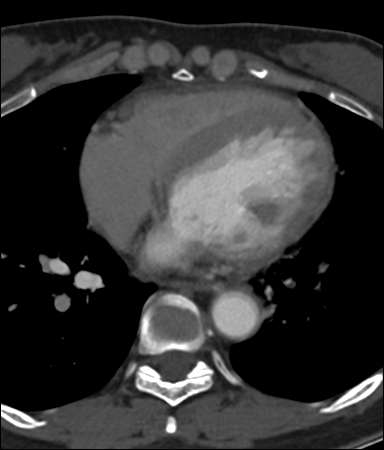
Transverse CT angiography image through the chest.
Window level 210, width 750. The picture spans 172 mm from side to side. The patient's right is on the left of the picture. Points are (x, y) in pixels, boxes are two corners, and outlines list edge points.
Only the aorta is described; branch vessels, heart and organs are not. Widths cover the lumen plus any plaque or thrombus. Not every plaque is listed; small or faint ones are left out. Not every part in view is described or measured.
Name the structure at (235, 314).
Patent lumen of the descending thoracic aorta.
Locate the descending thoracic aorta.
(213, 293)-(257, 335).
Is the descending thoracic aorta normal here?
Single lumen, without aneurysm or stenosis.
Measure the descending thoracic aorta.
Diameter about 20 mm.
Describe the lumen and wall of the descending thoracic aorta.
Patent lumen: about 340 HU.